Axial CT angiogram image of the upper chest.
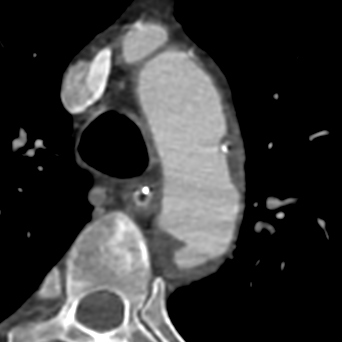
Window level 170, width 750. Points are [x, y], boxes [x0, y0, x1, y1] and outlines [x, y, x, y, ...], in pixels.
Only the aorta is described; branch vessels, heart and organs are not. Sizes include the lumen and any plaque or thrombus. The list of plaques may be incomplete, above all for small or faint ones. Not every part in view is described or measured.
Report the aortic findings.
Aortic arch: [138, 49, 238, 264]
- finding: not aneurysmal, dissected or narrowed
- wall calcification: [224, 148]